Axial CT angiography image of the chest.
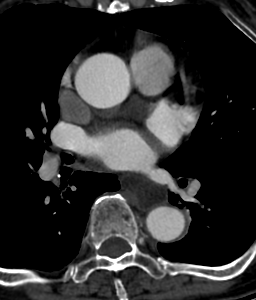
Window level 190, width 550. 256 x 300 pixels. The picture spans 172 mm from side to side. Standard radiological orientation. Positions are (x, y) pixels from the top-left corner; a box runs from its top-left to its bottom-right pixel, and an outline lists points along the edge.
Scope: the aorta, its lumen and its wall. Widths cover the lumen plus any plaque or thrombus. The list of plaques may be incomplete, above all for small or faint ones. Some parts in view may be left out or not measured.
Findings:
Proximal ascending aorta (76, 54)-(129, 107): borderline calibre; not dissected or narrowed, diameter about 36 mm.
Descending thoracic aorta (147, 207)-(187, 241): no aneurysm, dissection or stenosis, measuring 28 by 23 mm.
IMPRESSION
Borderline calibre of the proximal ascending aorta.